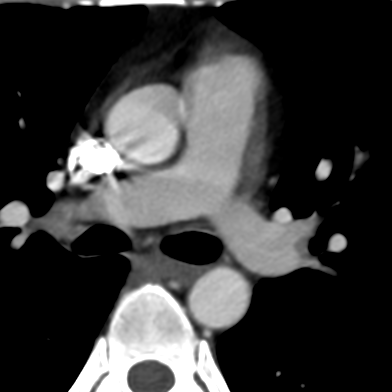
CT angiography of the chest, axial slice.
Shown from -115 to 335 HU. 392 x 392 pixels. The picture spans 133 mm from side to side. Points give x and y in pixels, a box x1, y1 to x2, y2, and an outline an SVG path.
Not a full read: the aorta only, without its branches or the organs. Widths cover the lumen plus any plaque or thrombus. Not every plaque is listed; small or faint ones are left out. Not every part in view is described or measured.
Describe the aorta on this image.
Ascending aorta x1=107 y1=89 x2=176 y2=163: normal, measuring 26 by 23 mm.
Descending thoracic aorta x1=190 y1=269 x2=245 y2=325: normal, measuring 20 by 18 mm.